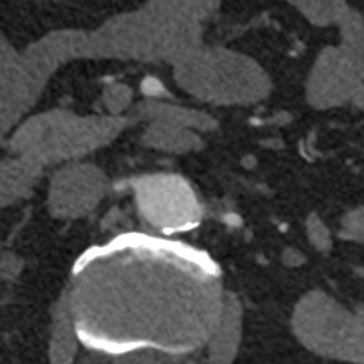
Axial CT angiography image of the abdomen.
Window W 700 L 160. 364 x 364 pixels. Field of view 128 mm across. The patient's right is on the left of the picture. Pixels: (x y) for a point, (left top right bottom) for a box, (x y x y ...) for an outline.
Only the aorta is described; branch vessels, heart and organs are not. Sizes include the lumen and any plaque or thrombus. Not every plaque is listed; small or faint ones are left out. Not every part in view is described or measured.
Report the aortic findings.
Abdominal aorta: (137 175 201 227)
- finding: single lumen, without aneurysm or stenosis
- size: about 18 mm wide, cut at a slant